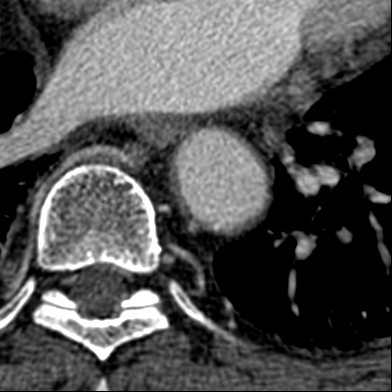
Axial CT angiography image of the chest.
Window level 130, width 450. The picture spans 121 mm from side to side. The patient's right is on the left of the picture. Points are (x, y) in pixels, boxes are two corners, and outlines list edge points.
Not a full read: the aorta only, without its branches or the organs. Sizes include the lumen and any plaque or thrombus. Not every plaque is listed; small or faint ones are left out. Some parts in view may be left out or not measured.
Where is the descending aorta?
Outline (201, 129) (219, 129) (256, 146) (269, 166) (273, 187) (269, 212) (227, 239) (203, 234) (179, 212) (174, 201) (170, 184) (172, 164) (181, 144).
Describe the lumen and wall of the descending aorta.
Patent lumen: outline (201, 129) (219, 129) (235, 137) (265, 173) (267, 196) (263, 207) (227, 232) (212, 230) (208, 221) (196, 219) (181, 195) (174, 160) (181, 144), about 190 HU. Non-calcified wall material: outline (173, 168) (178, 173) (175, 177) (184, 203) (194, 220) (208, 223) (210, 236) (203, 234) (176, 207) (170, 184), along the right posterior wall; (262, 160), on the left anterior side.
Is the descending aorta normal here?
Mild dilatation; no dissection or stenosis.
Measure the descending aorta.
34 x 31 mm.